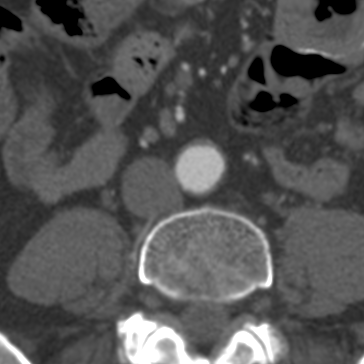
Transverse CT angiogram image through the abdomen.
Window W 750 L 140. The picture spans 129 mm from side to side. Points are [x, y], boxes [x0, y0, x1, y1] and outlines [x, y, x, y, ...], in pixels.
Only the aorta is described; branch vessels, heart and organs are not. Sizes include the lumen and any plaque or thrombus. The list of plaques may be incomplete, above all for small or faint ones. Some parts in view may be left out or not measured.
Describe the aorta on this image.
Abdominal aorta: outline [192, 144, 210, 144, 223, 161, 220, 176, 202, 192, 185, 188, 175, 174, 177, 157]
- finding: not aneurysmal, dissected or narrowed
- size: measuring 18 by 16 mm
- contrast-filled lumen: about 300 HU